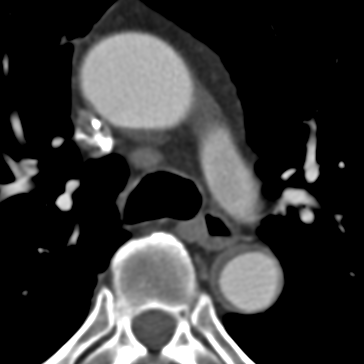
Axial CT angiogram image of the chest.
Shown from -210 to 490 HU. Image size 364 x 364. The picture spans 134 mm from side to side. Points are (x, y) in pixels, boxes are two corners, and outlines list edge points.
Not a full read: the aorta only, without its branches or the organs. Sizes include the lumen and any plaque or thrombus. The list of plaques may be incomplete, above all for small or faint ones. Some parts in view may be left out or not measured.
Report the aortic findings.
Ascending aorta (82, 34)-(190, 126): slightly wide (borderline), with no dissection or stenosis, about 38 mm across. Contrast-filled lumen: near 270 HU.
Descending thoracic aorta (211, 247)-(277, 311): no aneurysm, dissection or stenosis, about 25 mm across. Contrast-filled lumen: outline (246, 254) (262, 254) (273, 261) (277, 270) (270, 301) (250, 310) (238, 307) (237, 300) (229, 300) (220, 285) (225, 267) (233, 259). Non-calcified wall material: outline (234, 247) (262, 250) (261, 253) (238, 255) (224, 267) (219, 285) (224, 296) (236, 306) (234, 310) (222, 304) (211, 289) (213, 263), along the right anterior wall.